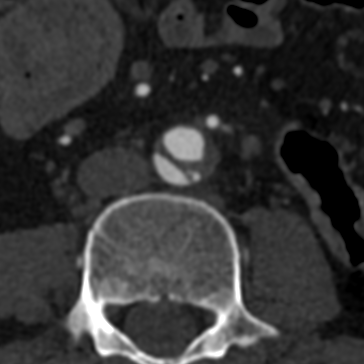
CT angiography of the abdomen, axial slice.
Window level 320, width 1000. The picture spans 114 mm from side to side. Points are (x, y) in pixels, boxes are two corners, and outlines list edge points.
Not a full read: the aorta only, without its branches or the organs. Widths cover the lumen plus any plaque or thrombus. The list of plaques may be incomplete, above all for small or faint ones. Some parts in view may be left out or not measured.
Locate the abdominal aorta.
(155, 127)-(218, 184).
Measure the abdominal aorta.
20 x 18 mm.
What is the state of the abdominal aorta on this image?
Dissected, with a true and a false lumen.
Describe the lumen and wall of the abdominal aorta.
True lumen: (170, 172), on the right posterior side; (185, 143), along the anterior wall. False lumen: outline (178, 161) (200, 163) (212, 172) (203, 177) (196, 169) (183, 171) (176, 164), on the left posterior side, about 70 HU. Non-calcified wall material: outline (209, 140) (218, 153) (215, 169) (200, 162), on the left side.